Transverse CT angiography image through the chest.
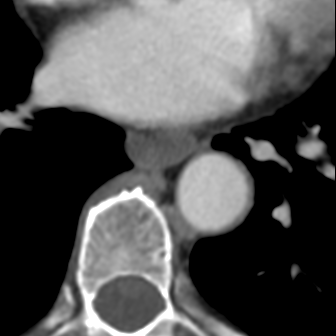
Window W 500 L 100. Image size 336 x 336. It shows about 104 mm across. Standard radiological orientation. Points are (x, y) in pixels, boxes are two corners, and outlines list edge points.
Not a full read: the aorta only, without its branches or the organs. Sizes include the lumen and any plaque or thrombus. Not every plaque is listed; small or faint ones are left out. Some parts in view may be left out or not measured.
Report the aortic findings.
Descending thoracic aorta: (176, 154)-(249, 230)
- finding: not aneurysmal, dissected or narrowed
- size: diameter about 23 mm